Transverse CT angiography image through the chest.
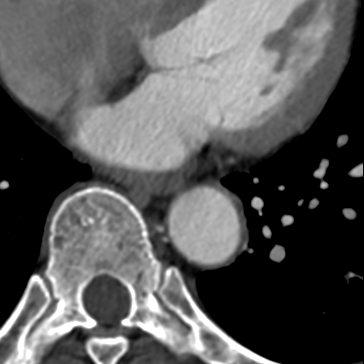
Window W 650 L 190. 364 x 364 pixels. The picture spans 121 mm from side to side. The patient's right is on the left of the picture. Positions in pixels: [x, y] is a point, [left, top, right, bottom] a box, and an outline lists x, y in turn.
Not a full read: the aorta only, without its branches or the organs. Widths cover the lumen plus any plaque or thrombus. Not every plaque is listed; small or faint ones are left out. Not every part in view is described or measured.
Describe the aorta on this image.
[{"segment": "descending thoracic aorta", "location": "outline [196, 189, 219, 191, 242, 214, 242, 243, 224, 261, 195, 261, 183, 253, 171, 237, 173, 206]", "finding": "not aneurysmal, dissected or narrowed", "size": "diameter about 25 mm", "contrast-filled lumen": "near 300 HU"}]